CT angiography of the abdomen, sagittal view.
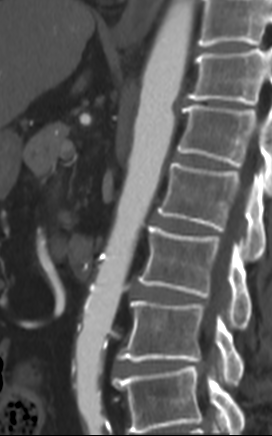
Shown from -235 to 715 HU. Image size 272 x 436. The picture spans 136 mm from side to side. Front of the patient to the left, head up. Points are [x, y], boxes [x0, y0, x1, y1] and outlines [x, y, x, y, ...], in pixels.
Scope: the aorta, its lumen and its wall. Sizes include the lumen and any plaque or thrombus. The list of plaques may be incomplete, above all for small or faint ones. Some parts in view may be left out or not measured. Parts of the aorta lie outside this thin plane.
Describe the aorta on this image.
Aorta from the descending thoracic part to the abdominal part outline [180, 1, 190, 4, 190, 19, 170, 139, 105, 337, 99, 372, 107, 374, 96, 386, 98, 402, 74, 385, 74, 334, 92, 291, 89, 279, 116, 227, 145, 71]: not aneurysmal, dissected or narrowed, up to about 18 mm wide on this picture. Non-calcified plaque or thrombus: [93, 280]; [99, 379]. Wall calcification: [87, 306]; [92, 288]; [102, 256]; [105, 344].